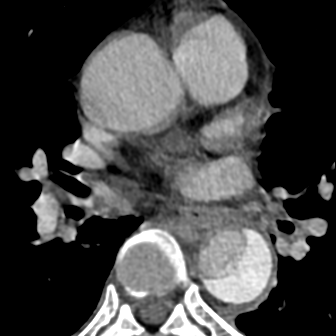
CT angiography of the chest, axial slice.
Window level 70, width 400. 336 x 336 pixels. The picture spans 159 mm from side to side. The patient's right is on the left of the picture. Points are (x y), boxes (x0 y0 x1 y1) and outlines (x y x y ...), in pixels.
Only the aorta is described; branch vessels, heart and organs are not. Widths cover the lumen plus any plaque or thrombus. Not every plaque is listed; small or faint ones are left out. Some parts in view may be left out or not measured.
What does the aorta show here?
[{"segment": "proximal ascending aorta", "location": "(82 35 180 130)", "finding": "wider than usual", "size": "about 43 mm across"},
{"segment": "descending aorta", "location": "(200 228 271 303)", "finding": "dissection", "size": "measuring 36 by 34 mm", "true lumen": "outline (223 231 237 231 241 235 240 253 230 257 235 259 235 262 223 274 206 274 206 271 200 267 201 251 210 245 210 241 218 232), on the right anterior side, about 130 HU", "false lumen": "(247 277), on the left posterior side, near 220 HU"}]
The ascending aorta is spared here and on the rest of the scan: Stanford type B.